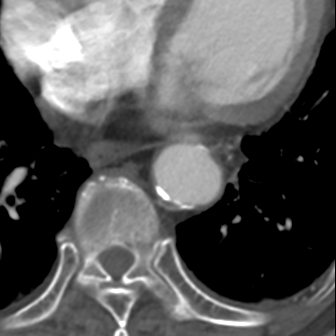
Axial CT angiography image of the chest.
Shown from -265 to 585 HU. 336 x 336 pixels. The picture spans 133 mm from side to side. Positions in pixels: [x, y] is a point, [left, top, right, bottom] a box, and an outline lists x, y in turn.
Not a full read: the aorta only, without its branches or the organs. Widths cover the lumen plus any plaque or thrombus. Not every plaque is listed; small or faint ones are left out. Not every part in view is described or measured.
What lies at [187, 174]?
Contrast-filled lumen of the descending aorta.
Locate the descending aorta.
[155, 145, 219, 209].
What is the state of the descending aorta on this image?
Not aneurysmal, dissected or narrowed.
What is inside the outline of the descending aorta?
Contrast-filled lumen: about 320 HU. Calcified plaque: [165, 196], along the right posterior wall.
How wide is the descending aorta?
Measuring 26 by 26 mm.